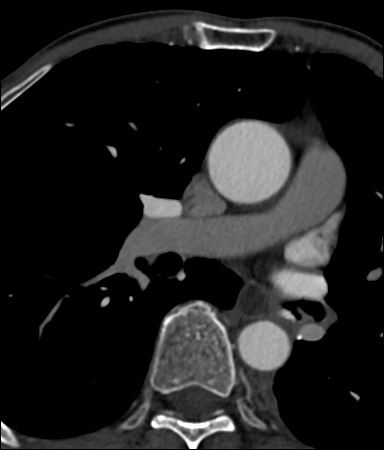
CT angiography of the chest, axial slice.
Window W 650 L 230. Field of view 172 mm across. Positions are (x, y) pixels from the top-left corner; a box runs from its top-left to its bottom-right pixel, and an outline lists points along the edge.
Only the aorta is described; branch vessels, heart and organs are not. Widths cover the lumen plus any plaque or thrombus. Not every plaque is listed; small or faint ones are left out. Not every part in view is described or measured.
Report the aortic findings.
Ascending aorta (209, 122)-(288, 201): borderline calibre; not dissected or narrowed, 36 x 35 mm.
Descending aorta (240, 323)-(287, 368): not aneurysmal, dissected or narrowed, diameter about 21 mm. Contrast-filled lumen: near 330 HU.